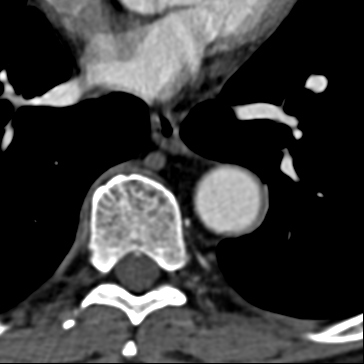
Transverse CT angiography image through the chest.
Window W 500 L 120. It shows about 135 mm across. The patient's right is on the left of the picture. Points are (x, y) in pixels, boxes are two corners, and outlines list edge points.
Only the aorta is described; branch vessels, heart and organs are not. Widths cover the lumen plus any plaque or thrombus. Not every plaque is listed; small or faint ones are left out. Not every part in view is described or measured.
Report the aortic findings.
Descending thoracic aorta (198, 167)-(264, 231): not aneurysmal, dissected or narrowed, about 25 mm across.